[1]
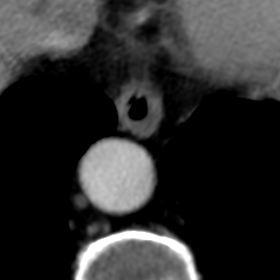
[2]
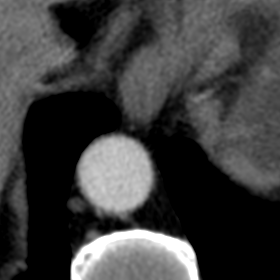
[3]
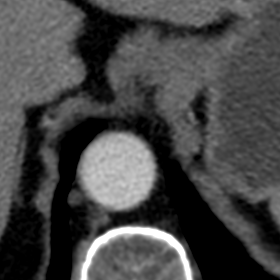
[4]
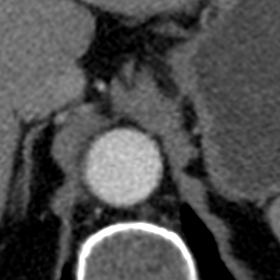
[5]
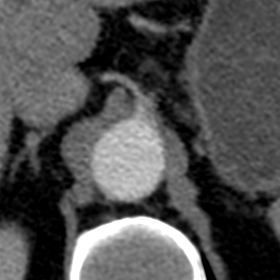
Consecutive axial CT angiography images running from head to feet.
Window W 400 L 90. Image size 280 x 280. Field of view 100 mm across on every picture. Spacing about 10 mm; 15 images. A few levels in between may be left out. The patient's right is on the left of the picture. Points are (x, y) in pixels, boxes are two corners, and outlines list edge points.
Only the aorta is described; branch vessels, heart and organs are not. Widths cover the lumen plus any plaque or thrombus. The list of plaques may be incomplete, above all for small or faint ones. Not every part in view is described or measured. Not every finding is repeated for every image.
Image 3. Aorta outline (109, 135) (131, 135) (137, 139) (148, 150) (154, 166) (147, 193) (128, 207) (105, 206) (86, 189) (82, 177) (86, 152): single lumen, without aneurysm or stenosis, 26 x 26 mm.
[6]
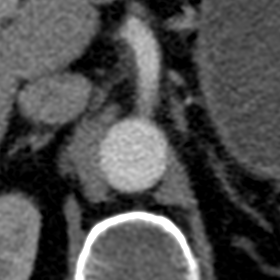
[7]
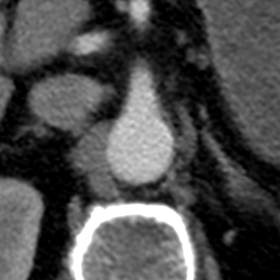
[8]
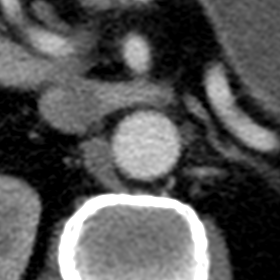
Image 6. Aorta outline (126, 120) (148, 122) (165, 141) (165, 168) (140, 189) (116, 187) (101, 168) (101, 143) (116, 124): not aneurysmal, dissected or narrowed, diameter about 24 mm.
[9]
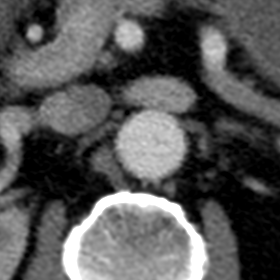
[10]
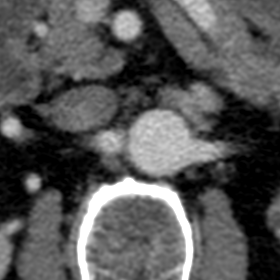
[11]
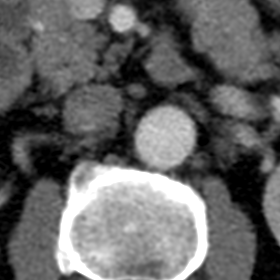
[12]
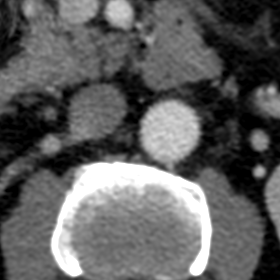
Image 9. Abdominal aorta outline (148, 109) (159, 109) (169, 115) (182, 132) (184, 143) (182, 157) (173, 168) (158, 177) (139, 176) (125, 164) (117, 148) (119, 132) (136, 115): no aneurysm, dissection or stenosis, diameter about 24 mm.
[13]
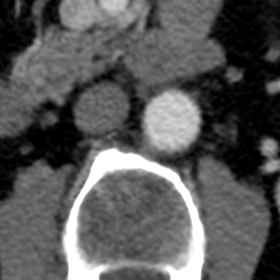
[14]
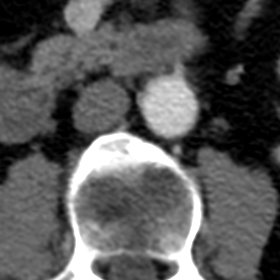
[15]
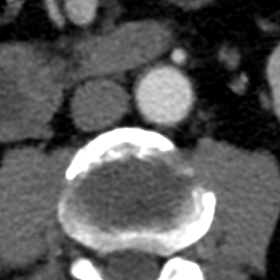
Image 13. Abdominal aorta outline (163, 92) (180, 92) (197, 111) (197, 130) (193, 138) (178, 149) (159, 149) (149, 141) (146, 132) (146, 109): not aneurysmal, dissected or narrowed, 21 x 19 mm.
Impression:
No aneurysm, dissection or stenosis on these images.